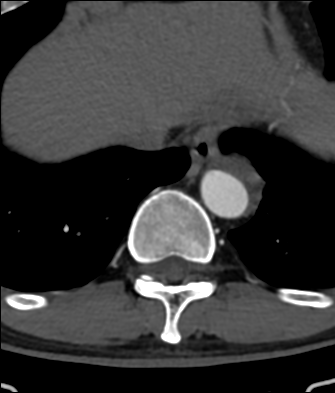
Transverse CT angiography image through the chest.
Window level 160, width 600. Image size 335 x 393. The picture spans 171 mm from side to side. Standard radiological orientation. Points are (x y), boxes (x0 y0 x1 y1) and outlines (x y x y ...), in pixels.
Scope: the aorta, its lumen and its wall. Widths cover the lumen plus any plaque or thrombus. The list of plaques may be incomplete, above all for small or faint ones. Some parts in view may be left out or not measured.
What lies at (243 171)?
Non-calcified plaque or thrombus in the descending aorta.
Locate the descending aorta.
Outline (224 157 240 157 247 160 257 170 260 181 258 202 245 214 220 215 212 211 204 202 203 178 207 170 217 160).
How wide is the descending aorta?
31 x 30 mm.
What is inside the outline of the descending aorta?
Contrast-filled lumen: (224 195), on the right posterior side, about 290 HU. Non-calcified plaque or thrombus: outline (224 157 240 157 247 160 257 170 260 191 255 199 258 202 245 214 243 212 248 203 248 196 244 186 228 173 211 168 217 160), along the left anterior wall, near 30 HU.
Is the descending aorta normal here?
Wider than usual; no dissection or stenosis.